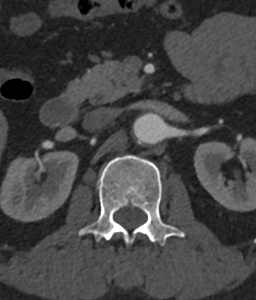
Axial CT angiogram image of the abdomen.
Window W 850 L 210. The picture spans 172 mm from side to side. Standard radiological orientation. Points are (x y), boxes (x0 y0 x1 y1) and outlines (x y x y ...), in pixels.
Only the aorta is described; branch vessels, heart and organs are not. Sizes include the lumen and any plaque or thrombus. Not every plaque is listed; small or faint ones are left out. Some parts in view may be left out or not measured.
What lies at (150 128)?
Contrast-filled lumen of the abdominal aorta.
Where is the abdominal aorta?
Outline (148 114 156 115 170 129 170 133 150 145 141 145 132 138 131 130 141 117).
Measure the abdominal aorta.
About 20 mm wide, cut at a slant.
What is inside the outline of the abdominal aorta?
Contrast-filled lumen: near 310 HU. Non-calcified wall material: (133 135), on the right side, about 50 HU.
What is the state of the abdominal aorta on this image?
Single lumen, without aneurysm or stenosis.